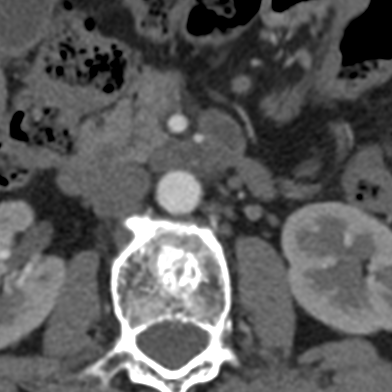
Axial CT angiography image of the abdomen.
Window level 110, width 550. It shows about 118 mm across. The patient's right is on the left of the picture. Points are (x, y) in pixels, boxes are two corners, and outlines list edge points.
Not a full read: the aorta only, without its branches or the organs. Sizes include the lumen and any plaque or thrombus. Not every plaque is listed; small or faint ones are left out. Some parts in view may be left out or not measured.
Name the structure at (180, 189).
Contrast-filled lumen of the abdominal aorta.
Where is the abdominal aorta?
(160, 173)-(199, 212).
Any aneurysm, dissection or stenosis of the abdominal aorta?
Single lumen, without aneurysm or stenosis.
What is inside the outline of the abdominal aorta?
Contrast-filled lumen: about 240 HU.
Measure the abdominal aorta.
Diameter about 12 mm.